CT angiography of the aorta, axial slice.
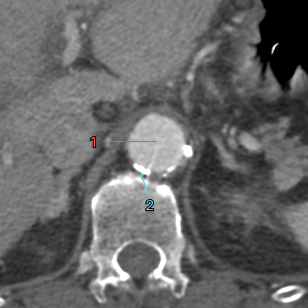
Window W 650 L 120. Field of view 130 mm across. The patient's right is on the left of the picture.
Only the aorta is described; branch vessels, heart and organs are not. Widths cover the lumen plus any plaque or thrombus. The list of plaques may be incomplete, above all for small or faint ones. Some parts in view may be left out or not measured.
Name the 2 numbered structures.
1. Patent lumen of the aorta.
2. Calcified plaque in the aorta.
Mild dilatation of the aorta. Aortic wall calcification.